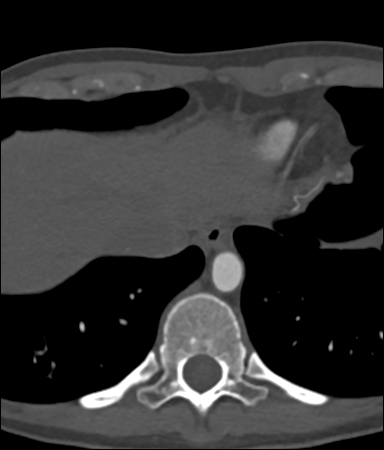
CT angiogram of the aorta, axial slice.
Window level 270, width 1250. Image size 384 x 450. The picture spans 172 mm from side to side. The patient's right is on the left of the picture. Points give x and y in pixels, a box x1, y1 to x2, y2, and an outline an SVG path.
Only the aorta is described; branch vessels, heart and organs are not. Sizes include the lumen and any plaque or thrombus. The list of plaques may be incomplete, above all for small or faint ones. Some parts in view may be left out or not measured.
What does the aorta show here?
Aorta outline M221 255H233L239 263V279L232 288H220L213 278L215 261Z: not aneurysmal, dissected or narrowed, about 12 mm wide, cut at a slant.